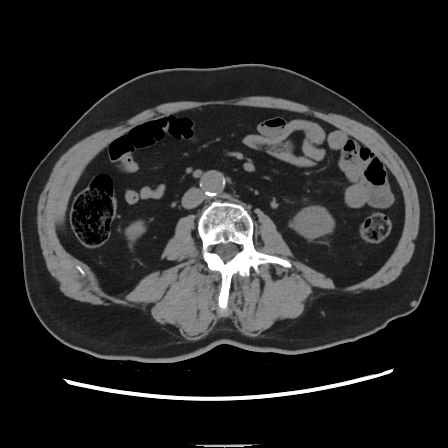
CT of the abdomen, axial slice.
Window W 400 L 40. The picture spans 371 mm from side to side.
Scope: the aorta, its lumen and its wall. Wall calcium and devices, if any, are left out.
In view: abdominal aorta.
Conclusion:
This is an unenhanced scan. The aortic blood measures about 50 HU. No significant aortic disease.